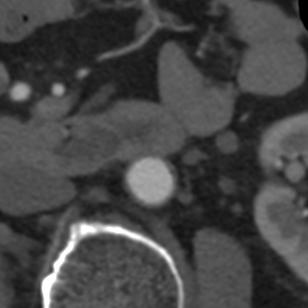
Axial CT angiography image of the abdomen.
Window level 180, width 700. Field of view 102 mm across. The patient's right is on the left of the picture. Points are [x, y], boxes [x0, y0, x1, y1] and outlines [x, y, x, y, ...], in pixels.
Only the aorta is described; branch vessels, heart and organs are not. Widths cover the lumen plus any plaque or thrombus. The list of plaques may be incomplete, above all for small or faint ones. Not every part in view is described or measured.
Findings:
Abdominal aorta [130, 160, 170, 201]: no aneurysm, dissection or stenosis, 14 x 13 mm.
IMPRESSION
No aneurysm, dissection or stenosis here.